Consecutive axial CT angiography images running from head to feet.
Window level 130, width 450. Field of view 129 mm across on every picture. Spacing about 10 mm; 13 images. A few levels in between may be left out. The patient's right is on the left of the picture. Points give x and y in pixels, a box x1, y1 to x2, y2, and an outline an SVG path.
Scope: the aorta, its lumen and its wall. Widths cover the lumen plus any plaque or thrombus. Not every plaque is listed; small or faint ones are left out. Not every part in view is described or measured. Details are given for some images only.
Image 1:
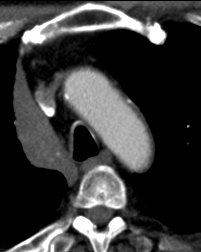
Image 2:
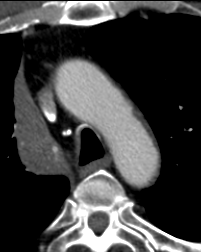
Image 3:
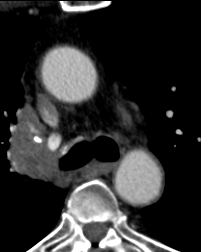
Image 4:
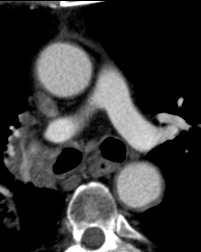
Image 1. Aortic arch outline M79 66H84L102 73L109 82L130 99L141 113L151 137L153 149L151 163L144 171L135 173L127 169L93 127L67 104L63 95V81L71 70Z: not aneurysmal, dissected or narrowed, seen along its length, about 30 mm in width. Non-calcified wall material: (x=125, y=98); (x=150, y=158). Wall calcification: (x=67, y=96).
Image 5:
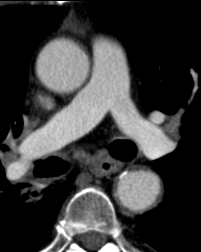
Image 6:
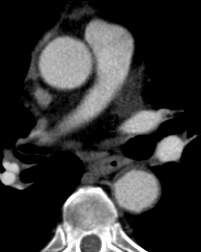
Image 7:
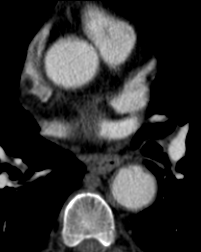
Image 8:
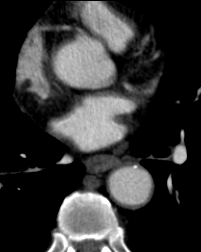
Image 8. Proximal ascending aorta x1=55 y1=35 x2=113 y2=89: slightly wide (borderline), with no dissection or stenosis, 38 x 34 mm. Descending thoracic aorta x1=109 y1=165 x2=153 y2=207: not aneurysmal, dissected or narrowed, 29 x 27 mm. Wall calcification: (x=135, y=167), on the anterior side.
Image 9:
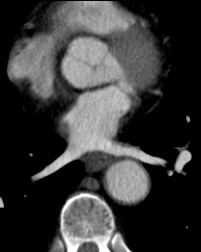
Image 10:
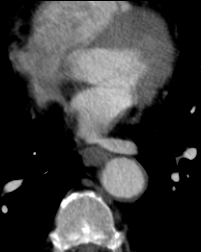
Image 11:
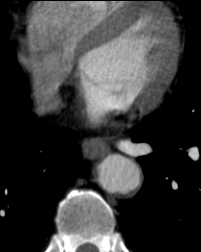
Image 9. Descending thoracic aorta x1=106 y1=160 x2=149 y2=204: single lumen, without aneurysm or stenosis, diameter about 28 mm.
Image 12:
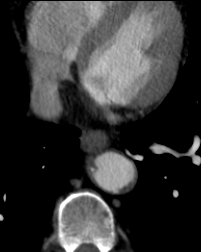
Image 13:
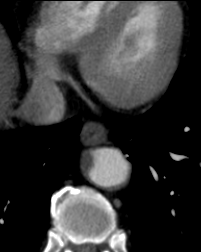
Image 12. Descending thoracic aorta x1=89 y1=151 x2=136 y2=193: no aneurysm, dissection or stenosis, about 26 mm wide, cut at a slant. Patent lumen: (x=114, y=171). Non-calcified wall material: (x=92, y=167), along the right wall; (x=128, y=186), along the left posterior wall.
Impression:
Mild dilatation of the descending thoracic aorta, seen from images 3 to 5. Borderline calibre of the ascending aorta, seen from images 3 to 8. No dissection or stenosis on these images. Atherosclerosis, with calcified plaque and non-calcified plaque or thrombus.